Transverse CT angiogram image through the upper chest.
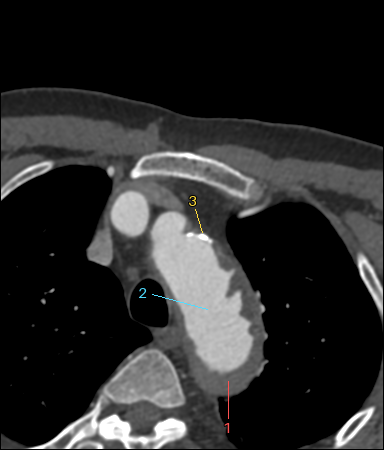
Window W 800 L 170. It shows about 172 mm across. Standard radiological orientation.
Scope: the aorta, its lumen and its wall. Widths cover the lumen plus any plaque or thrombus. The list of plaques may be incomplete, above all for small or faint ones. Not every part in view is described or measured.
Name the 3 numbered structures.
1. Non-calcified wall material in the aortic arch.
2. Patent lumen of the aortic arch.
3. Calcified plaque in the aortic arch.
Mild dilatation of the aortic arch. Atherosclerosis, with calcified and non-calcified wall material.